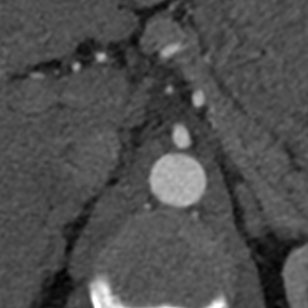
Transverse CT angiogram image through the aorta.
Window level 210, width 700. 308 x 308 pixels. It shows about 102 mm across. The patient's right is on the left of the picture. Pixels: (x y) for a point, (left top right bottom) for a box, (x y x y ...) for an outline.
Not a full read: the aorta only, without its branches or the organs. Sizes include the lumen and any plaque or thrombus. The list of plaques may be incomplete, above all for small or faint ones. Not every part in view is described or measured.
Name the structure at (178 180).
Lumen of the aorta.
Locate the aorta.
Outline (164 155 187 155 203 169 205 186 195 202 177 207 164 202 152 190 152 167).
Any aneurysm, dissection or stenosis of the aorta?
Normal.
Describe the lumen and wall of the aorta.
Lumen: near 320 HU.
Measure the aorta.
19 x 17 mm.